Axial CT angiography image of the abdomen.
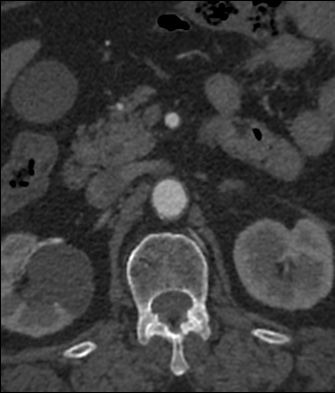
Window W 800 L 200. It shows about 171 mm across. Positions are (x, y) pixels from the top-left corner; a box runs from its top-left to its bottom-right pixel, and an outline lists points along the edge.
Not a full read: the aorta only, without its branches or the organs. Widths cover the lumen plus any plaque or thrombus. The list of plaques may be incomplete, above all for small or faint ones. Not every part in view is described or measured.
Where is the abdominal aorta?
Outline (162, 181) (175, 181) (184, 192) (185, 203) (177, 214) (160, 215) (156, 211) (153, 193) (155, 187).
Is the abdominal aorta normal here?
Not aneurysmal, dissected or narrowed.
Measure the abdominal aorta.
Diameter about 18 mm.
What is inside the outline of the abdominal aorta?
Patent lumen: near 300 HU.